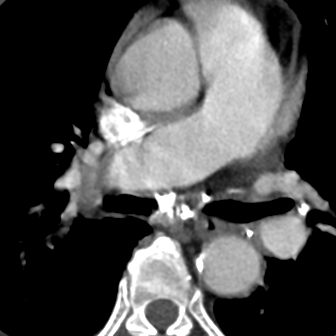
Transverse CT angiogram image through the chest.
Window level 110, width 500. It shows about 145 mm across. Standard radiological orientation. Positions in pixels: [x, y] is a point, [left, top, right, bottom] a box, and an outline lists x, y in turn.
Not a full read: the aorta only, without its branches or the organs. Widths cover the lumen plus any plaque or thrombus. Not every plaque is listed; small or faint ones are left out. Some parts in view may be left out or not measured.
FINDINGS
Ascending aorta [112, 32, 200, 112]: borderline calibre; not dissected or narrowed, diameter about 37 mm.
Descending aorta [196, 236, 259, 292]: not aneurysmal, dissected or narrowed, 27 x 24 mm. Wall calcification: [199, 264], on the right side.
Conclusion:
Borderline calibre of the ascending aorta. Atherosclerosis, with aortic wall calcification.